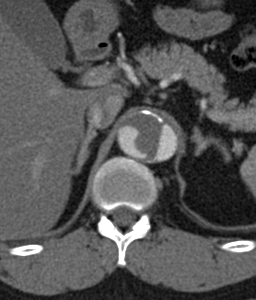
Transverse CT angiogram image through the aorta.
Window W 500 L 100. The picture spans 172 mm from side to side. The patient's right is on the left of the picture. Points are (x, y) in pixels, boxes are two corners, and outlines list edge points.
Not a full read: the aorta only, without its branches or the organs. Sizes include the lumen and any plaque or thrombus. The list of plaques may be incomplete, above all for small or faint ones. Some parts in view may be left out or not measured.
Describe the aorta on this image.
Aorta (120, 108)-(178, 161): aneurysm with dissection, measuring 40 by 35 mm. True lumen: (167, 143), on the left posterior side. False lumen: outline (127, 126) (136, 130) (136, 136) (132, 140) (133, 145) (142, 155) (145, 154) (144, 157) (133, 156) (126, 152) (121, 146) (120, 130), on the right side, about 190 HU. Non-calcified wall material: outline (138, 109) (155, 113) (164, 123) (163, 116) (167, 115) (178, 133) (177, 137) (164, 124) (156, 156) (148, 160) (143, 159) (146, 154) (134, 145) (137, 130) (121, 126) (124, 119) (128, 115) (133, 117). Calcified plaque: (146, 112), along the anterior wall.